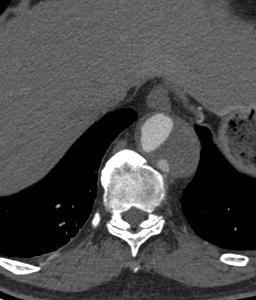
Axial CT angiography image of the chest.
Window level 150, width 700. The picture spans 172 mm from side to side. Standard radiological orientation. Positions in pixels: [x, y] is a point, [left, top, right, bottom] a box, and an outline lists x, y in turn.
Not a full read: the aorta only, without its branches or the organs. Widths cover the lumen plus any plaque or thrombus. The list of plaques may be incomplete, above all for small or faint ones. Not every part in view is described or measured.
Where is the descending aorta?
[136, 112, 198, 174].
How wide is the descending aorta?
Short axis about 36 mm (oblique cut).
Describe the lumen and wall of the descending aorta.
True lumen: outline [158, 113, 162, 113, 171, 119, 173, 122, 172, 128, 162, 143, 153, 150, 147, 152, 143, 150, 141, 145, 141, 128, 148, 118], on the right anterior side, near 270 HU. False lumen: outline [162, 159, 167, 164, 167, 171, 159, 167, 158, 163], on the posterior side, near 200 HU. Non-calcified plaque or thrombus: outline [137, 125, 141, 127, 139, 145, 136, 138], on the right side; [142, 120], on the right anterior side; outline [164, 112, 170, 112, 187, 121, 198, 142, 198, 160, 192, 169, 182, 174, 168, 173, 169, 167, 165, 159, 162, 158, 156, 166, 144, 154, 144, 152, 151, 152, 162, 144, 173, 128, 174, 122, 170, 117, 165, 115], along the left posterior wall.
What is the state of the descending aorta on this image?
Dissection.